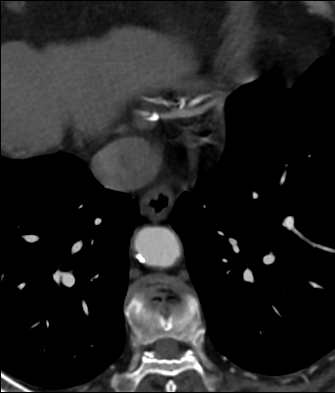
Axial CT angiogram image of the chest.
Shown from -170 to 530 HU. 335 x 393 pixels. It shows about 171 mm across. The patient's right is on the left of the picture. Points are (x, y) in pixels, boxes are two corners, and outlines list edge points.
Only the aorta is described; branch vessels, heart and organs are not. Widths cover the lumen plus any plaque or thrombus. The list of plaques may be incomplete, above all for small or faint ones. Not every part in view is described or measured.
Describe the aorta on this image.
Descending aorta: outline (145, 228) (164, 228) (173, 234) (178, 245) (178, 255) (169, 265) (143, 264) (136, 257) (135, 240)
- finding: single lumen, without aneurysm or stenosis
- size: 23 x 19 mm
- wall calcification: (141, 259), on the right posterior side